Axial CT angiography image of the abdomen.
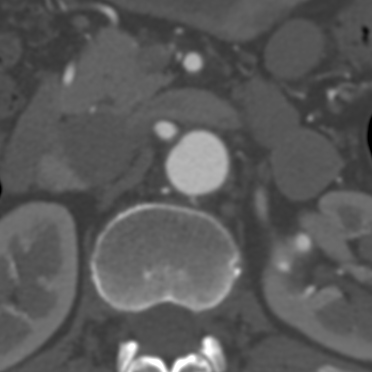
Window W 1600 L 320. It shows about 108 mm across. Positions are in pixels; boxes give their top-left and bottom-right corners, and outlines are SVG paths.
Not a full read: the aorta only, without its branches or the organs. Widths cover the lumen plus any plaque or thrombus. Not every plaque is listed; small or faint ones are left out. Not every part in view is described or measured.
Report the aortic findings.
Abdominal aorta: x1=165 y1=129 x2=229 y2=195
- finding: single lumen, without aneurysm or stenosis
- size: 20 x 19 mm